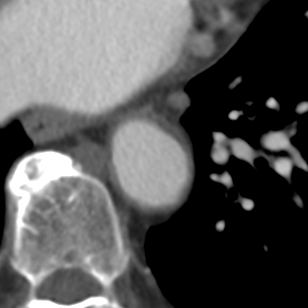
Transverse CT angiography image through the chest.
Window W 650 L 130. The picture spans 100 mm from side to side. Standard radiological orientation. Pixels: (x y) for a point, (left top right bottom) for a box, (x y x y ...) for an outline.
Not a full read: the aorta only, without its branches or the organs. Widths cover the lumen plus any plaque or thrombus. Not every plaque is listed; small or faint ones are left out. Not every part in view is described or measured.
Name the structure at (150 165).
Patent lumen of the descending thoracic aorta.
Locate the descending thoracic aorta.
(115 121 186 203).
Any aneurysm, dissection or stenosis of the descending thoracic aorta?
Not aneurysmal, dissected or narrowed.
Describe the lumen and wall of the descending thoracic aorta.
Patent lumen: near 250 HU.
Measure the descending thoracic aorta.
Short axis about 22 mm (oblique cut).